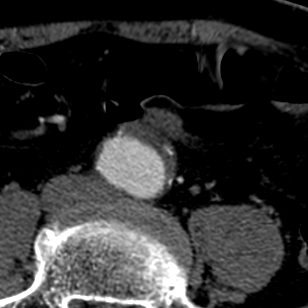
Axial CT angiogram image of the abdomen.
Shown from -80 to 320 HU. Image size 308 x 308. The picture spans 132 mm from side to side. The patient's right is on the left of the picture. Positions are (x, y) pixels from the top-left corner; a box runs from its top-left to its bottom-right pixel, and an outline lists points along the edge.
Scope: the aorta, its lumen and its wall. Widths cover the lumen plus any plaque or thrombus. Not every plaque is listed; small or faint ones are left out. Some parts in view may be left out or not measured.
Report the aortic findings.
Abdominal aorta outline (129, 126) (153, 129) (165, 142) (173, 146) (173, 177) (151, 197) (129, 194) (125, 189) (111, 183) (98, 169) (98, 159) (104, 144) (118, 131): aneurysm, diameter about 32 mm. Contrast-filled lumen: outline (124, 135) (149, 146) (162, 160) (165, 180) (162, 189) (151, 197) (129, 194) (123, 187) (111, 183) (98, 169) (98, 159) (104, 144) (109, 139) (118, 136) (122, 138). Non-calcified wall material: outline (131, 126) (153, 129) (167, 142) (175, 156) (173, 175) (166, 177) (163, 160) (155, 149) (130, 136), on the left anterior side, about 30 HU.